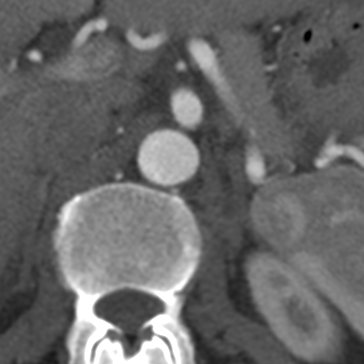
CT angiogram of the aorta, axial slice.
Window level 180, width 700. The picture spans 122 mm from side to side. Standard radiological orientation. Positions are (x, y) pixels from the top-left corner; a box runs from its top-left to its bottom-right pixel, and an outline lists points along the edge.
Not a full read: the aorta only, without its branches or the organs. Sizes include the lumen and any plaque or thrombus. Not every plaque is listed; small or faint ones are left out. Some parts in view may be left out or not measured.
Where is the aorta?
(138, 131)-(197, 184).
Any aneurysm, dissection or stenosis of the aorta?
Single lumen, without aneurysm or stenosis.
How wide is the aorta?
Measuring 20 by 18 mm.
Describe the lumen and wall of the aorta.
Contrast-filled lumen: near 320 HU.